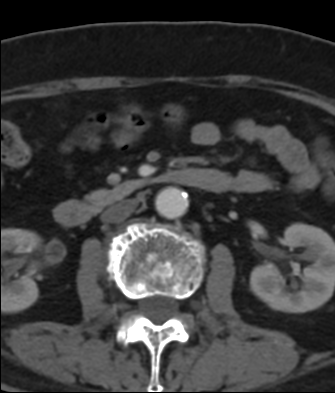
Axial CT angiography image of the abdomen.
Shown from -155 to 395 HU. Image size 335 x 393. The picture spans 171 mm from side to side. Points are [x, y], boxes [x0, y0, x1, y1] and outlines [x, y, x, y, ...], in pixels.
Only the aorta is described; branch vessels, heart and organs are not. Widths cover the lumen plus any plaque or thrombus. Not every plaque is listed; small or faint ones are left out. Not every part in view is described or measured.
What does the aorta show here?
Abdominal aorta outline [164, 190, 186, 195, 185, 210, 180, 215, 166, 216, 161, 214, 156, 207, 156, 199]: not aneurysmal, dissected or narrowed, 16 x 14 mm. Patent lumen: about 200 HU. Wall calcification: [184, 194], along the left anterior wall.